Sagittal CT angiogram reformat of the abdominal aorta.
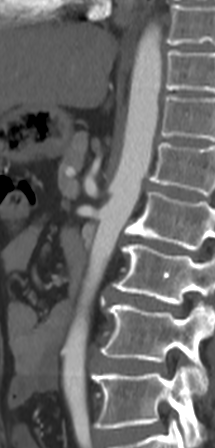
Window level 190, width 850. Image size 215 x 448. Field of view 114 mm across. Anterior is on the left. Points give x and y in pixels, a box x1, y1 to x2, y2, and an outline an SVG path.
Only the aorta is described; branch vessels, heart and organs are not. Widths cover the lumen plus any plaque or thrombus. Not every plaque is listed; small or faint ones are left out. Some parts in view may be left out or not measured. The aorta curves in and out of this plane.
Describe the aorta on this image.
Aorta from the descending thoracic part to the abdominal part outline M148 31H157L160 55V82L150 157L140 178L137 198L105 258L89 297H84L101 213L113 195L111 184L123 155L134 67L140 44Z: single lumen, without aneurysm or stenosis, up to about 15 mm wide on this picture.
Abdominal aorta x1=64 y1=315 x2=85 y2=399: not aneurysmal, dissected or narrowed, cut off-center by this plane.